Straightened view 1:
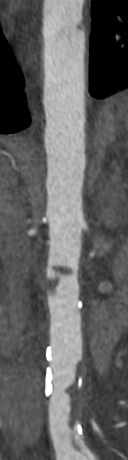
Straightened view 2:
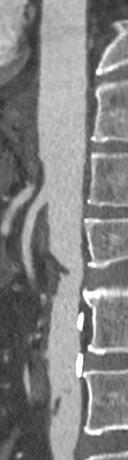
Straightened (curved planar) CT angiogram reformats of the aorta in two planes at right angles.
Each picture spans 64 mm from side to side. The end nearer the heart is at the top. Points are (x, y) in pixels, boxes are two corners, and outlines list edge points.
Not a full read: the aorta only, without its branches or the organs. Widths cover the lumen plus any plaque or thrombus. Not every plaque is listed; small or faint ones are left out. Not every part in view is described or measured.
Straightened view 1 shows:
Aorta from the descending thoracic part to the abdominal part outline (43, 0) (88, 5) (78, 286) (85, 378) (80, 415) (93, 454) (84, 459) (53, 459) (46, 424) (43, 311) (50, 229) (44, 221) (48, 193) (38, 69): no aneurysm, dissection or stenosis, greatest width here about 23 mm. Non-calcified plaque or thrombus: (51, 284); (76, 399); (84, 18). Wall calcification: (48, 354); (48, 389); (79, 429); (80, 381).
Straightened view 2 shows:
Aorta from the descending thoracic part to the abdominal part outline (41, 0) (88, 2) (91, 66) (86, 86) (87, 156) (80, 226) (85, 380) (81, 447) (75, 448) (73, 459) (52, 458) (45, 430) (43, 351) (49, 277) (44, 258) (50, 252) (50, 227) (47, 208) (41, 205) (45, 173) (38, 156): no aneurysm, dissection or stenosis, greatest width here about 25 mm. Non-calcified plaque or thrombus: (48, 412); (54, 269). Wall calcification: (79, 325); (79, 364).
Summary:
No aneurysm, dissection or stenosis here. Atherosclerosis, with calcified and non-calcified wall material.